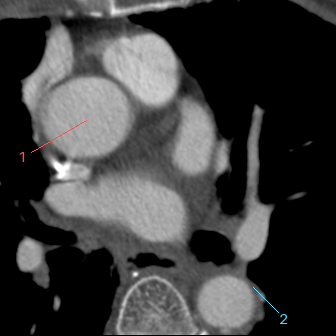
Axial CT angiogram image of the chest.
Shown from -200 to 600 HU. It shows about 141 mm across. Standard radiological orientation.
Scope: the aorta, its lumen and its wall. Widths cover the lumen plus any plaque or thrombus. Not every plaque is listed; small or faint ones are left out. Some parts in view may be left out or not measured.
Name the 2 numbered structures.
1. Contrast-filled lumen of the ascending aorta.
2. Non-calcified plaque or thrombus in the descending thoracic aorta.
Borderline calibre of the ascending aorta. Atherosclerosis, with non-calcified plaque or thrombus.